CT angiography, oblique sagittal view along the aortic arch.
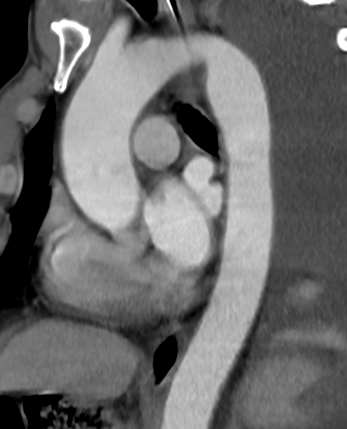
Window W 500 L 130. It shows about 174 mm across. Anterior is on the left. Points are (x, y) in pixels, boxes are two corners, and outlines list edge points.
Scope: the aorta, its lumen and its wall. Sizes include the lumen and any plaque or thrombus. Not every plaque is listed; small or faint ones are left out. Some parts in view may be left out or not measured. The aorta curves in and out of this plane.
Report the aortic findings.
Aorta from the ascending part to the descending thoracic part: outline (200, 36) (235, 46) (262, 84) (269, 122) (270, 246) (257, 305) (206, 428) (161, 428) (174, 377) (211, 305) (224, 253) (230, 157) (207, 92) (206, 61) (190, 60) (171, 73) (139, 110) (128, 139) (129, 188) (69, 188) (63, 127) (96, 54) (153, 39) (188, 43)
- finding: single lumen, without dissection or stenosis; this cut does not show the true width
- size: up to about 34 mm wide on this picture